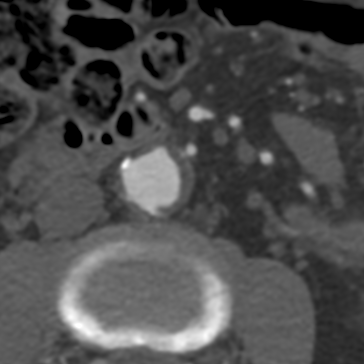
Axial CT angiogram image of the abdomen.
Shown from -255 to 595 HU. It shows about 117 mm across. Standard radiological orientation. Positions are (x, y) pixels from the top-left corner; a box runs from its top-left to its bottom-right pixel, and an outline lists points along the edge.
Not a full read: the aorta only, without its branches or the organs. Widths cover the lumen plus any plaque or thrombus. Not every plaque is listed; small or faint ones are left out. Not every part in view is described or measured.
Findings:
Abdominal aorta outline (148, 144) (173, 146) (192, 167) (192, 189) (188, 197) (169, 212) (148, 212) (140, 208) (121, 181) (125, 159): thickened wall, lumen only mildly narrowed, 23 x 22 mm. Contrast-filled lumen: (157, 182), 60% of the cross-section, about 320 HU. Non-calcified wall material: outline (166, 144) (174, 147) (185, 167) (192, 168) (192, 189) (188, 197) (169, 212) (165, 212) (164, 207) (179, 193) (179, 170) (168, 155), along the left wall, near 30 HU. Wall calcification: (125, 165), on the right anterior side.
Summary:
Wall thickening (plaque or thrombus) of the abdominal aorta. Calcified plaque.